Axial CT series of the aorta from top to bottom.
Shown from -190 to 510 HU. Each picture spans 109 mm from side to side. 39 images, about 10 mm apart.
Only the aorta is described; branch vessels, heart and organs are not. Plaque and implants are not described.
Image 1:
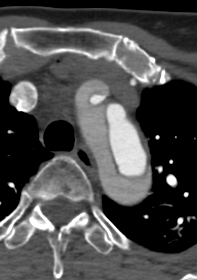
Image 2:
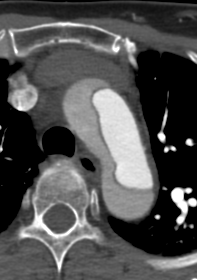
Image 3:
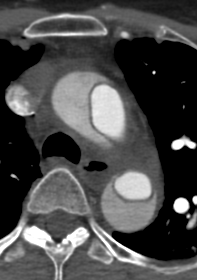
Images 1 to 3: ascending aorta, aortic arch and descending thoracic aorta.
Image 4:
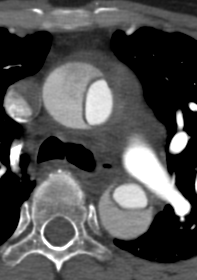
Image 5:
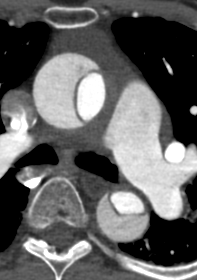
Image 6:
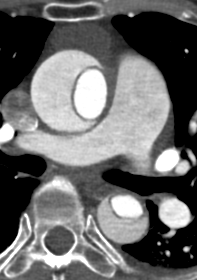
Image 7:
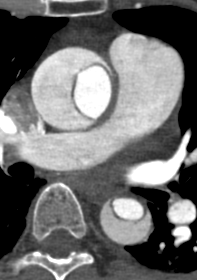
Images 4-7 pass through the ascending aorta and descending thoracic aorta.
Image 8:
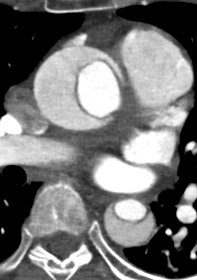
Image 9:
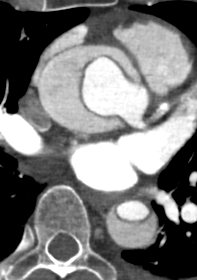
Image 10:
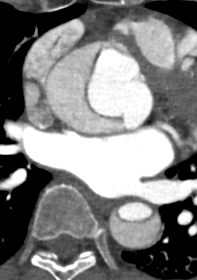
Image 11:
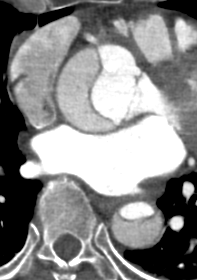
Images 8 to 11: ascending aorta and descending thoracic aorta.
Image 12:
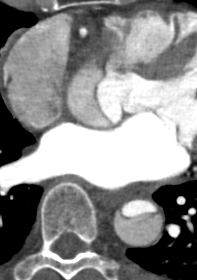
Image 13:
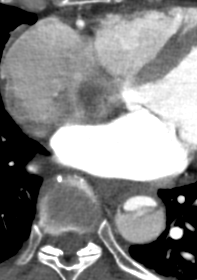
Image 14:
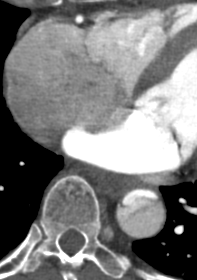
Images 12 to 14: proximal ascending aorta and descending thoracic aorta.
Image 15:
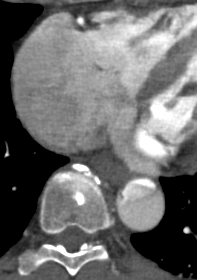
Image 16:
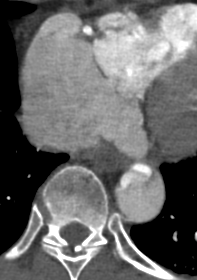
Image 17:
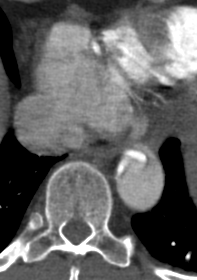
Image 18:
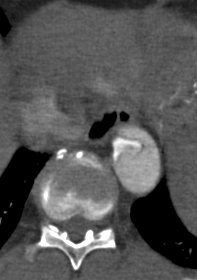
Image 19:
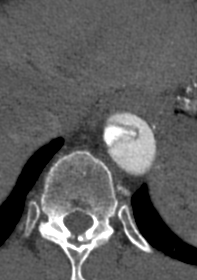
Images 15 to 19: descending thoracic aorta.
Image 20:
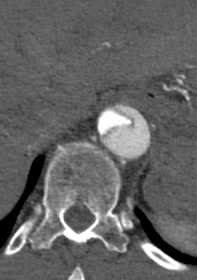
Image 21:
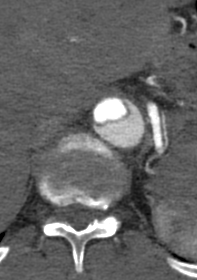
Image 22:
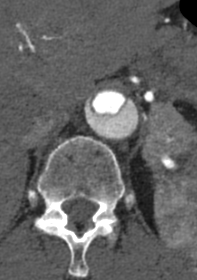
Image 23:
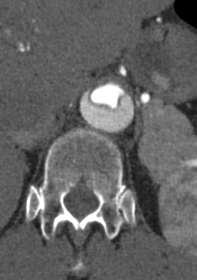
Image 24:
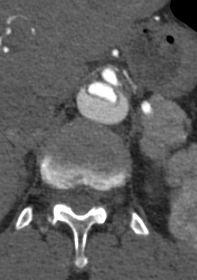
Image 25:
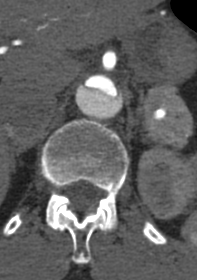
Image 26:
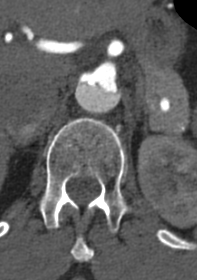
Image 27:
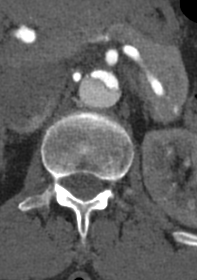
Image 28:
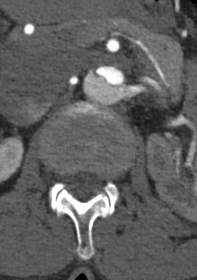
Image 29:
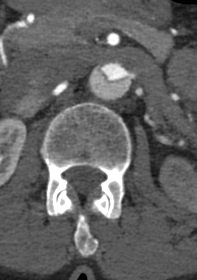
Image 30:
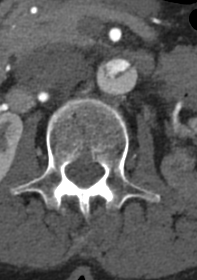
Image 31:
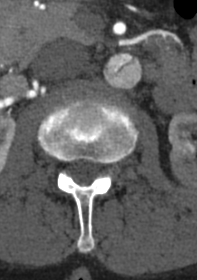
Images 28 to 31: abdominal aorta.
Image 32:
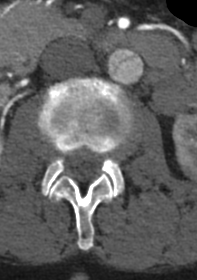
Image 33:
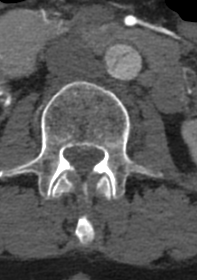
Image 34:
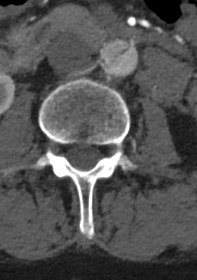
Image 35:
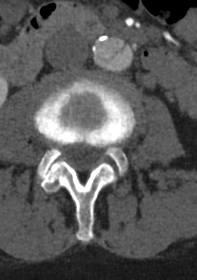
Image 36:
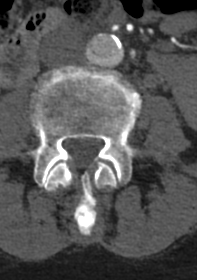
Images 32-36 pass through the abdominal aorta.
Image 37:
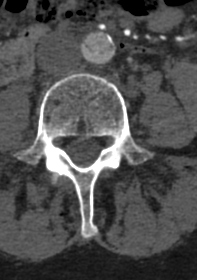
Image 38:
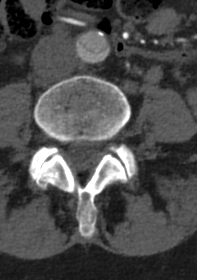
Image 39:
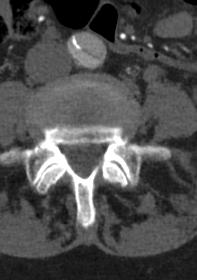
Images 37-39 pass through the abdominal aorta and aortic bifurcation.
Summary:
Arterial phase. Taken as a whole, the scan shows an untreated aortic dissection.